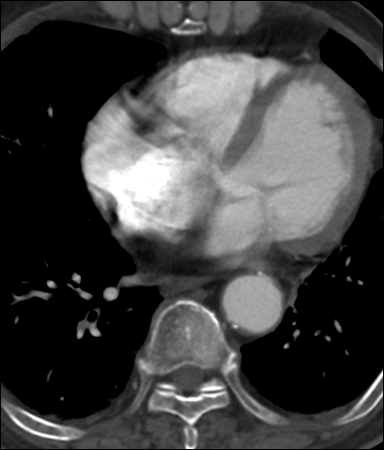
Transverse CT angiography image through the chest.
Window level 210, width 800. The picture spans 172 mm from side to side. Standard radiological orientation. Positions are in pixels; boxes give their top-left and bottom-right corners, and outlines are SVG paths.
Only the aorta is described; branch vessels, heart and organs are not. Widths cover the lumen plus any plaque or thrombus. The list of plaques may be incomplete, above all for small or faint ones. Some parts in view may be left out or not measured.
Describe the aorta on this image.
[{"segment": "descending aorta", "location": "x1=225 y1=273 x2=279 y2=329", "finding": "single lumen, without aneurysm or stenosis", "size": "26 x 25 mm", "lumen": "about 330 HU"}]